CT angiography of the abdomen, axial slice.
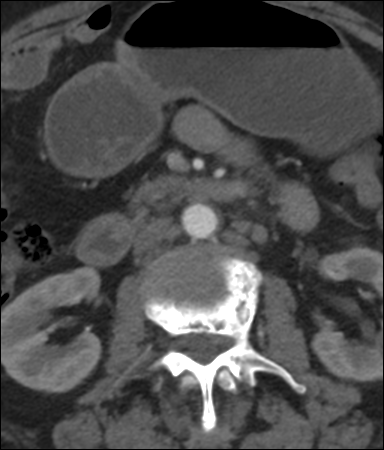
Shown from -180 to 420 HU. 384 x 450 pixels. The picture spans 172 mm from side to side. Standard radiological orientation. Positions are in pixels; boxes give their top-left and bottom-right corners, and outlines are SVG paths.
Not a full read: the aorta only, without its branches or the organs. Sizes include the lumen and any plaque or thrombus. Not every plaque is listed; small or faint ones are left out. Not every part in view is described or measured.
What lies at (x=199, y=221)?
Contrast-filled lumen of the abdominal aorta.
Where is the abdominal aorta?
Outline M200 201H209L222 213V227L218 234L209 240L195 239L183 227V213L188 207Z.
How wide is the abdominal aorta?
Diameter about 18 mm.
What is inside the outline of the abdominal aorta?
Contrast-filled lumen: outline M194 204L209 207L216 217L215 228L206 237H194L183 227V213Z. Non-calcified plaque or thrombus: (x=218, y=214), along the left wall, near 30 HU.
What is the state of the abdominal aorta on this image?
No aneurysm, dissection or stenosis.